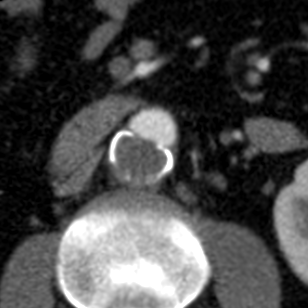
Axial CT angiography image of the abdomen.
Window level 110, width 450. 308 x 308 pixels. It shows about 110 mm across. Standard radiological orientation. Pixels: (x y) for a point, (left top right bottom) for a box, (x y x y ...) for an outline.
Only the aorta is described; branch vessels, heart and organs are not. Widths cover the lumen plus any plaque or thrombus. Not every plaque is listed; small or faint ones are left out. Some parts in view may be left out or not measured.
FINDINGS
Abdominal aorta outline (141 112 162 112 172 122 174 139 170 148 174 165 166 177 147 186 132 186 105 163 105 150 113 135): dissected segment, measuring 28 by 24 mm. True lumen: (160 126), on the left anterior side. Non-calcified wall material: outline (133 135 139 140 151 141 164 151 157 163 161 174 147 186 128 184 113 167 115 148), along the posterior wall. Calcified plaque: (113 144), on the right side; (169 164), on the left posterior side.
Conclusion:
Dissection of the abdominal aorta. Aortic wall calcification.